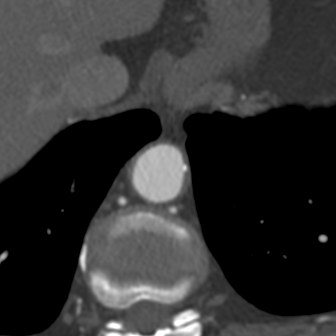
CT angiography of the aorta, axial slice.
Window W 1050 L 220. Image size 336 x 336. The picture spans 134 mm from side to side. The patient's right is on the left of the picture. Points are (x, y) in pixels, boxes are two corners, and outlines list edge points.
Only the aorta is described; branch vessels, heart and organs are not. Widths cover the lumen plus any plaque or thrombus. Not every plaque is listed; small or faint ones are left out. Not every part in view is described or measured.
Aorta:
Aorta outline (157, 146) (172, 147) (185, 156) (186, 187) (167, 199) (149, 199) (134, 182) (139, 159): not aneurysmal, dissected or narrowed, 23 x 21 mm. Contrast-filled lumen: about 440 HU.
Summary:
No aneurysm, dissection or stenosis here.